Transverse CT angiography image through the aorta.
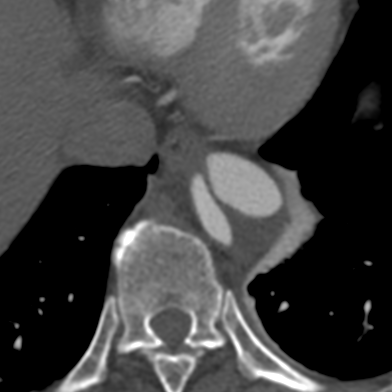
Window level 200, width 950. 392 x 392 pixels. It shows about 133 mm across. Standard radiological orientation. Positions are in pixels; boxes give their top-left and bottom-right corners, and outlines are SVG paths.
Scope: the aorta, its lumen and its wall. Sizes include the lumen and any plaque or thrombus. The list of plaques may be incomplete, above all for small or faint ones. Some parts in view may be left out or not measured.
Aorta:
Aorta outline M212 154H228L250 162L274 182L279 195L293 207V216L267 255L243 259L204 226L194 200V180L206 170Z: dissection, with two lumens, about 28 mm wide, cut at a slant. True lumen: (x=213, y=219), on the right side. False lumen: (x=244, y=186), along the anterior wall, about 330 HU. Non-calcified plaque or thrombus: outline M287 203L293 207V216L276 241L263 249L258 259H243L239 251L243 245L229 221V210L235 208L259 219H275Z, along the left posterior wall, about 10 HU.
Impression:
Dissection of the aorta.